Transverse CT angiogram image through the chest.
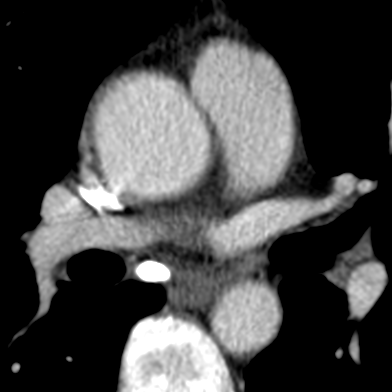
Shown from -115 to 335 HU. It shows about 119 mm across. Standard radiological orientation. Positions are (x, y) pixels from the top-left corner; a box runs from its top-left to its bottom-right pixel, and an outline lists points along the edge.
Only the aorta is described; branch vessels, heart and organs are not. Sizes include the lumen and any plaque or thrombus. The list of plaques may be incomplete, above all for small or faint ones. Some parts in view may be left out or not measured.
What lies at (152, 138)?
Contrast-filled lumen of the ascending aorta.
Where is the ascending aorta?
(98, 76)-(209, 197).
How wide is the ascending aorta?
38 x 33 mm.
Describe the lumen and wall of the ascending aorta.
Contrast-filled lumen: about 230 HU.
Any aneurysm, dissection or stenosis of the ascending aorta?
Borderline in width, below aneurysm size; no dissection or stenosis.
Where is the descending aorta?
(214, 286)-(277, 351).
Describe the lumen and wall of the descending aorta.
Contrast-filled lumen: about 220 HU.
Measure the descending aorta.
21 x 18 mm.
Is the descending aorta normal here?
No aneurysm, dissection or stenosis.